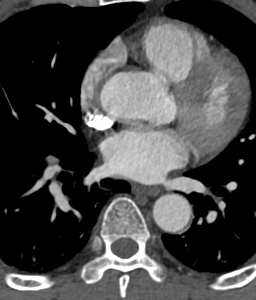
Axial CT angiogram image of the chest.
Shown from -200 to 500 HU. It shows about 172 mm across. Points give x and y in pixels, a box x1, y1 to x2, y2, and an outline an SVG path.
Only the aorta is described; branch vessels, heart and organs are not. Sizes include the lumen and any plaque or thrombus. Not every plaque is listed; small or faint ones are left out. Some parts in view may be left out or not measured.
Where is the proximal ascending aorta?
x1=100 y1=72 x2=173 y2=119.
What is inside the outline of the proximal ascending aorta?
Patent lumen: near 290 HU.
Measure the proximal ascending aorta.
Short axis about 32 mm (oblique cut).
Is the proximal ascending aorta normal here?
No dissection or stenosis seen; the true width is hard to judge on this cut.
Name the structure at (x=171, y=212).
Patent lumen of the descending aorta.
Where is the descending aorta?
x1=154 y1=195 x2=189 y2=230.
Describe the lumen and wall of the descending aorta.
Patent lumen: about 290 HU.
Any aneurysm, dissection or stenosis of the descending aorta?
Not aneurysmal, dissected or narrowed.
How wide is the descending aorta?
25 x 24 mm.